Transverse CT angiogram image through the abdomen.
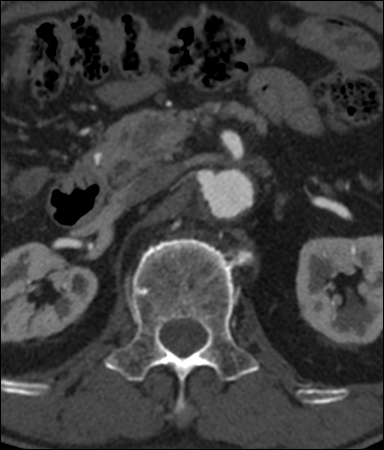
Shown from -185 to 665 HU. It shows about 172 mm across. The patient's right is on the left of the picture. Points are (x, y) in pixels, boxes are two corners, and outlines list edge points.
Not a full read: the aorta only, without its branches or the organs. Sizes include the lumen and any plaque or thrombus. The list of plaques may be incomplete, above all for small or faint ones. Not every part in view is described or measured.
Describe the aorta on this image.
Abdominal aorta (203, 171)-(251, 216): not aneurysmal, dissected or narrowed, diameter about 21 mm.